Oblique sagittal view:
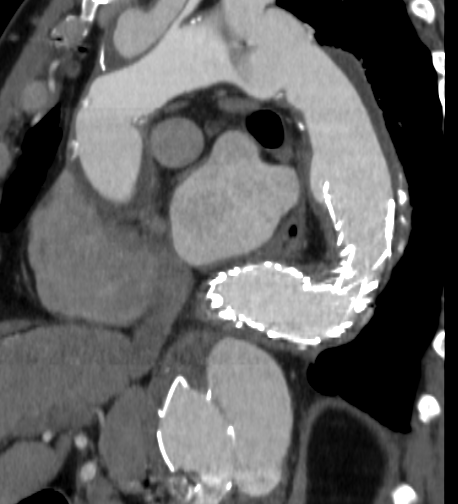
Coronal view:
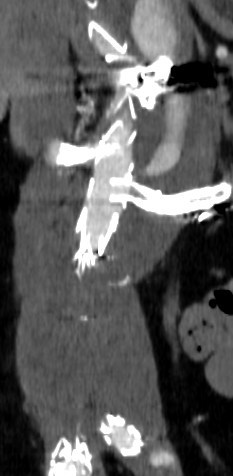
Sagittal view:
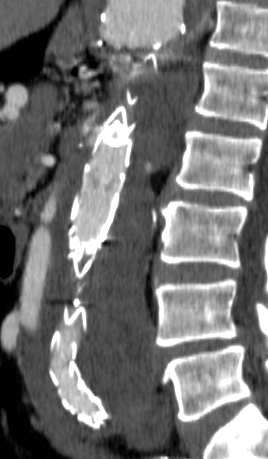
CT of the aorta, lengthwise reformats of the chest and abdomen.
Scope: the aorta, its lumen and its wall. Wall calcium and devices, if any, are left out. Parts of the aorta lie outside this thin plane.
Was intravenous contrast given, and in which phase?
Contrast-enhanced, arterial phase.
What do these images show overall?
Diagnosis for the scan as a whole: aortic aneurysm.